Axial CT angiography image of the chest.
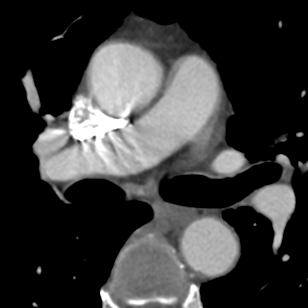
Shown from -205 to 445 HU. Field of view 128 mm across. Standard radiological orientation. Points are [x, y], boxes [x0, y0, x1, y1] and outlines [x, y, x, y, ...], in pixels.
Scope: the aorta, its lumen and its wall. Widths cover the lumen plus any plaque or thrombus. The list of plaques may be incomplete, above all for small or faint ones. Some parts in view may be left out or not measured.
FINDINGS
Ascending aorta [89, 43, 160, 114]: no aneurysm, dissection or stenosis, about 30 mm across.
Descending thoracic aorta [182, 218, 236, 273]: no aneurysm, dissection or stenosis, measuring 24 by 22 mm.
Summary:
No aneurysm, dissection or stenosis here.